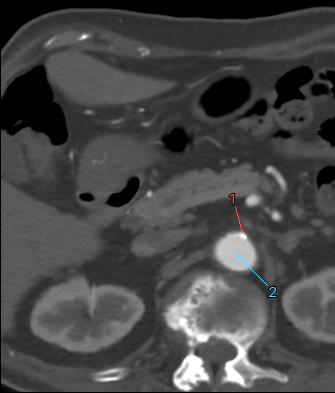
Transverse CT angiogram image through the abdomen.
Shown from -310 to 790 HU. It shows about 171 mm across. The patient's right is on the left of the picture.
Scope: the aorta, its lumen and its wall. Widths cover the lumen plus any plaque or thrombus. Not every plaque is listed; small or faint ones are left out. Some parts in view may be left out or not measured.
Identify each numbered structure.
1. Wall calcification in the abdominal aorta.
2. Lumen of the abdominal aorta.
No aneurysm, dissection or stenosis here. Aortic wall calcification.